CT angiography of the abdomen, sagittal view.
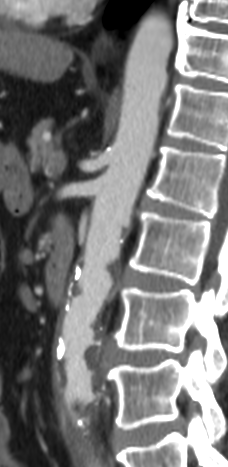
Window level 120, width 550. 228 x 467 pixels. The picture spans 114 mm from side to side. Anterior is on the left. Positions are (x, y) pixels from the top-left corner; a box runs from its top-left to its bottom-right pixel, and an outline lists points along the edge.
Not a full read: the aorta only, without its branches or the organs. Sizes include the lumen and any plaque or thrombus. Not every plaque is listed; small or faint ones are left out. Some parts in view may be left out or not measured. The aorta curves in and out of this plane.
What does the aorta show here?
Aorta from the diaphragm to the abdominal part outline (151, 13) (165, 13) (172, 60) (161, 119) (133, 202) (131, 224) (119, 249) (83, 249) (95, 211) (91, 200) (103, 174) (103, 153) (119, 130) (132, 38): no aneurysm, dissection or stenosis, greatest width here about 22 mm. Non-calcified wall material: (168, 66). Wall calcification: (109, 149).
Abdominal aorta (55, 249)-(119, 442): narrowed lumen (stenosis), only partly in this plane. Patent lumen: outline (86, 250) (119, 252) (105, 266) (110, 289) (91, 324) (94, 343) (83, 353) (95, 398) (87, 404) (75, 400) (68, 407) (64, 397) (67, 345) (62, 327) (65, 311) (82, 292) (78, 280) (83, 276), near 250 HU. Non-calcified wall material: (63, 382); (70, 422); (96, 378). Wall calcification: (60, 351); (78, 272); (80, 422).